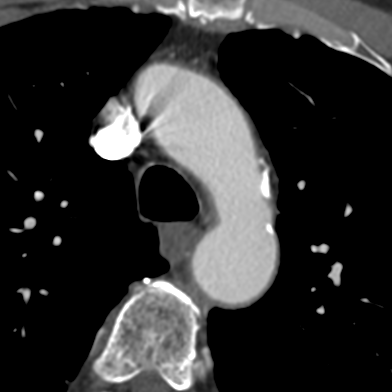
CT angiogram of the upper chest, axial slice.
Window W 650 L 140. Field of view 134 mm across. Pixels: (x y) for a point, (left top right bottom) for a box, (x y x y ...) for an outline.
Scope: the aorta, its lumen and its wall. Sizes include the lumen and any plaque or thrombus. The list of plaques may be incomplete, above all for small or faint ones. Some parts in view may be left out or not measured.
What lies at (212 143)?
Contrast-filled lumen of the aortic arch.
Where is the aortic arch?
Outline (155 63 178 65 200 73 221 87 241 110 255 150 269 168 275 269 267 285 255 297 239 305 219 305 205 299 187 275 185 254 191 242 207 230 215 205 203 183 172 158 150 134 140 80).
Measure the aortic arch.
Cut lengthwise, about 29 mm wide.
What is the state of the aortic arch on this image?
No aneurysm, dissection or stenosis.
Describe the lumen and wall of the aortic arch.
Contrast-filled lumen: near 300 HU. Wall calcification: (265 190); (269 228).